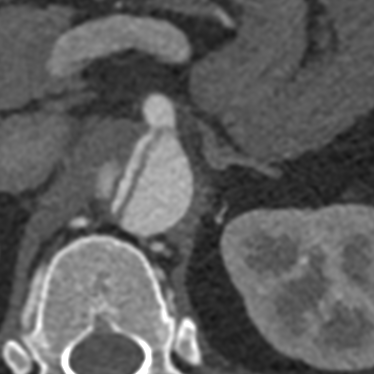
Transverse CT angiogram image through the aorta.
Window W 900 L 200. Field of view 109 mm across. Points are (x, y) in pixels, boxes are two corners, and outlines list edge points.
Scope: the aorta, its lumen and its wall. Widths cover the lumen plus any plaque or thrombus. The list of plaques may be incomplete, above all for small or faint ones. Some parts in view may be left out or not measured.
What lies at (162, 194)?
False lumen of the aorta.
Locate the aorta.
(115, 133)-(192, 233).
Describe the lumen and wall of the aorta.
True lumen: outline (147, 133) (153, 133) (153, 138) (139, 154) (130, 187) (117, 204) (117, 189) (126, 166) (138, 140), along the right anterior wall, about 370 HU. False lumen: outline (164, 133) (178, 142) (188, 161) (192, 177) (190, 202) (164, 231) (136, 233) (122, 223) (124, 212) (147, 164) (147, 152), near 350 HU.
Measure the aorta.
Measuring 30 by 21 mm.
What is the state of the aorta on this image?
Dissected, with a true and a false lumen.